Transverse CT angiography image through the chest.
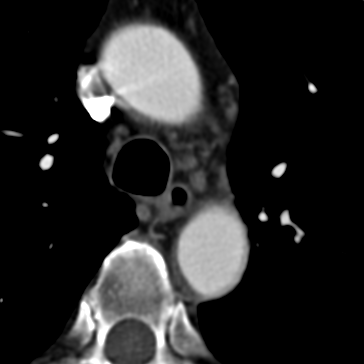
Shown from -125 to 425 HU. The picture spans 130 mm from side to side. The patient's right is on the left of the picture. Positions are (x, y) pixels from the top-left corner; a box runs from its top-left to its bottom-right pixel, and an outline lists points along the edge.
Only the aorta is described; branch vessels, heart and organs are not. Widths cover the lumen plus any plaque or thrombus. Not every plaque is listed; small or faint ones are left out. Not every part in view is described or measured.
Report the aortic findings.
Ascending aorta outline (137, 23) (152, 23) (171, 33) (188, 50) (197, 68) (201, 85) (199, 109) (180, 124) (159, 122) (127, 107) (101, 71) (106, 41) (116, 31): single lumen, without aneurysm or stenosis, about 30 mm wide, cut at a slant. Patent lumen: about 300 HU.
Descending aorta outline (207, 205) (231, 209) (239, 217) (246, 238) (246, 263) (239, 281) (217, 297) (201, 297) (187, 291) (172, 270) (172, 255) (180, 234): not aneurysmal, dissected or narrowed, about 26 mm wide, cut at a slant. Patent lumen: near 280 HU. Non-calcified wall material: (177, 272), on the right posterior side.